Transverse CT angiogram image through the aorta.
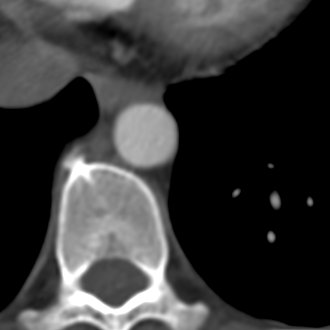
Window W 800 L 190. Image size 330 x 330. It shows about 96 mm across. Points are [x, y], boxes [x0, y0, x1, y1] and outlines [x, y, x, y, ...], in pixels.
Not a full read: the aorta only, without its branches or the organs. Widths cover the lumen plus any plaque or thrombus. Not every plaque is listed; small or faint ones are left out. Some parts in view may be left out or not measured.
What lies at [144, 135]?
Patent lumen of the aorta.
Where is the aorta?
[116, 104, 175, 165].
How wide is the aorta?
Diameter about 18 mm.
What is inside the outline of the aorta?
Patent lumen: about 320 HU.
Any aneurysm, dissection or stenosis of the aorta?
Normal.